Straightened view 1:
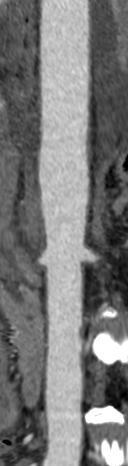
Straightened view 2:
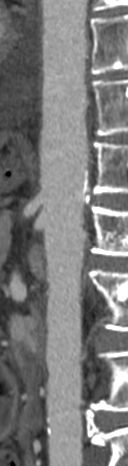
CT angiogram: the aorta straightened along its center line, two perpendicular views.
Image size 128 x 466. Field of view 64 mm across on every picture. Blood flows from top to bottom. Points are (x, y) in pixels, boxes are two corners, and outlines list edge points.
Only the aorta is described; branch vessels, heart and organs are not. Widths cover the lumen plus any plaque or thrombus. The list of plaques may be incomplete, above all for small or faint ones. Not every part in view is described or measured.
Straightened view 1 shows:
Aorta from the descending thoracic part to the abdominal part outline (43, 0) (87, 0) (84, 134) (87, 199) (81, 240) (84, 251) (79, 262) (80, 435) (76, 465) (44, 465) (50, 443) (47, 410) (50, 306) (46, 264) (48, 238) (40, 182): no aneurysm, dissection or stenosis, up to about 23 mm wide on this picture.
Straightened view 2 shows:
Aorta from the descending thoracic part to the abdominal part outline (43, 0) (85, 0) (83, 84) (90, 118) (85, 168) (90, 186) (88, 236) (81, 249) (77, 301) (79, 465) (51, 465) (46, 419) (50, 393) (46, 359) (50, 298) (47, 291) (50, 284) (42, 223) (44, 205) (40, 198) (45, 76): no aneurysm, dissection or stenosis, greatest width here about 24 mm. Non-calcified wall material: (84, 211); (87, 118). Calcified plaque: (49, 431); (87, 198).
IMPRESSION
No aneurysm, dissection or stenosis here. Atherosclerosis, with calcified and non-calcified wall material.